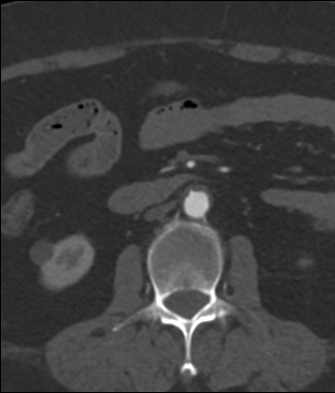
Transverse CT angiogram image through the abdomen.
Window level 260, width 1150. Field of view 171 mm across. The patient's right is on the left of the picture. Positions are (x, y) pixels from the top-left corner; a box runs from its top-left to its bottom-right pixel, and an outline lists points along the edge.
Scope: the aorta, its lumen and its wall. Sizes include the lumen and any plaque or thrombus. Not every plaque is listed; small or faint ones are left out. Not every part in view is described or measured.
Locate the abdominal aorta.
Outline (192, 185) (206, 187) (211, 195) (210, 206) (201, 216) (190, 215) (181, 203) (182, 193).
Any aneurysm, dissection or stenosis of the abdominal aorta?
No aneurysm, dissection or stenosis.
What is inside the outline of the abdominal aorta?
Patent lumen: outline (192, 191) (206, 195) (207, 207) (201, 216) (190, 215) (185, 209) (186, 198). Non-calcified wall material: (197, 189), on the anterior side.
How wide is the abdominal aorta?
Measuring 16 by 16 mm.